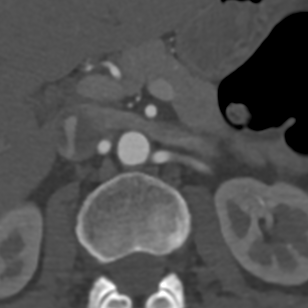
CT angiogram of the abdomen, axial slice.
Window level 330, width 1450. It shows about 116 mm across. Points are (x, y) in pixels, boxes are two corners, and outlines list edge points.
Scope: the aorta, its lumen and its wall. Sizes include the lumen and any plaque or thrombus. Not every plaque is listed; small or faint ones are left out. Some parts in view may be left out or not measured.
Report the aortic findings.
Abdominal aorta: outline (126, 134) (141, 134) (146, 139) (146, 156) (141, 161) (126, 163) (121, 158) (119, 143)
- finding: no aneurysm, dissection or stenosis
- size: measuring 12 by 11 mm
- lumen: near 520 HU